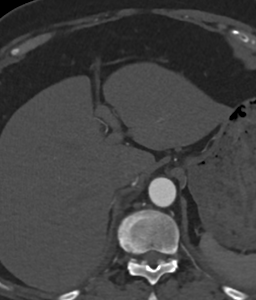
CT angiography of the aorta, axial slice.
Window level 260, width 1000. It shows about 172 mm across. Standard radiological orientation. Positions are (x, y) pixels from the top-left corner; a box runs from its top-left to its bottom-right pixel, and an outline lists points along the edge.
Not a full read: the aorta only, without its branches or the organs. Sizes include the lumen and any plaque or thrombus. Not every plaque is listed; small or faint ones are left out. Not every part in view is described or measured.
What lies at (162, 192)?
Patent lumen of the aorta.
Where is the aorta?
(148, 177)-(175, 206).
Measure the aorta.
About 20 mm across.
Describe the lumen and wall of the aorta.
Patent lumen: near 440 HU.
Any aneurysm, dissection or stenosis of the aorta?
Normal.